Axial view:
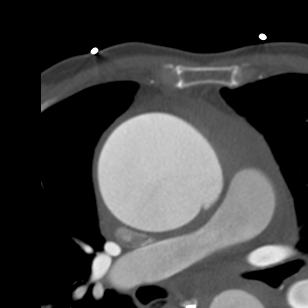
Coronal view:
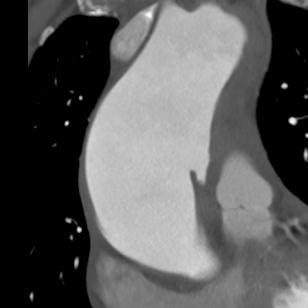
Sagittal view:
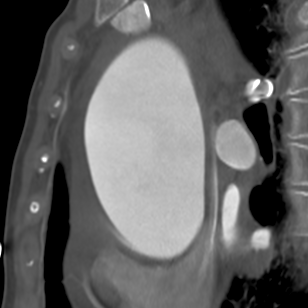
Enlarged CT angiography views of one spot on the aorta in three planes.
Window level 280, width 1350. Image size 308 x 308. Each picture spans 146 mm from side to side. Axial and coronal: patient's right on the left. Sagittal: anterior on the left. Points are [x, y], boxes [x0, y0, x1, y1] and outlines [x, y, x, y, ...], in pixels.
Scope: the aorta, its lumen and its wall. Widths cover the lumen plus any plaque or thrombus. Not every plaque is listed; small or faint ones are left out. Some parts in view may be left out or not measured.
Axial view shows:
Ascending aorta: outline [149, 112, 174, 114, 192, 123, 204, 131, 222, 152, 223, 187, 219, 197, 206, 210, 177, 230, 149, 232, 122, 224, 108, 211, 98, 190, 97, 161, 102, 144, 118, 124, 129, 117]
- finding: aneurysmal dilatation
- size: 61 x 57 mm
- patent lumen: about 610 HU
Descending thoracic aorta: outline [227, 289, 243, 289, 254, 293, 263, 302, 264, 307, 208, 307, 218, 293]
- finding: single lumen, without aneurysm or stenosis
- size: partly outside the picture
- patent lumen: near 470 HU
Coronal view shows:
Aorta from the ascending part to the arch: outline [163, 2, 174, 2, 185, 9, 194, 9, 201, 2, 218, 3, 232, 9, 247, 31, 242, 58, 222, 89, 212, 120, 211, 159, 205, 183, 194, 185, 198, 212, 94, 213, 84, 179, 84, 147, 91, 122, 104, 96, 147, 42]
- finding: aneurysm
- size: up to about 57 mm wide on this picture
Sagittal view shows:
Ascending aorta: outline [150, 35, 164, 37, 171, 41, 188, 61, 192, 88, 205, 135, 204, 203, 100, 203, 94, 190, 83, 136, 87, 105, 104, 67, 117, 52, 132, 39]
- finding: aneurysm
- size: up to about 57 mm wide on this picture
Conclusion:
Aneurysm of the ascending aorta and aortic arch.